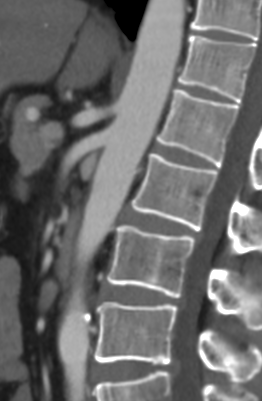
CT angiography of the abdomen, sagittal view.
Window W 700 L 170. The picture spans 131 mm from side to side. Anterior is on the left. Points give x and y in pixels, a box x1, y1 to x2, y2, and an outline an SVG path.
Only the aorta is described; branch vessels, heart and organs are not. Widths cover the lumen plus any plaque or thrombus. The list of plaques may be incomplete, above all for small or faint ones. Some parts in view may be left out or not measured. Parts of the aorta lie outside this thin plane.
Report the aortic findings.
[{"segment": "aorta from the descending thoracic part to the abdominal part", "location": "outline M152 0H182L179 51L171 81L120 209L88 257H79V238L85 219L79 217L81 206L86 192L93 190L98 164L106 147L101 143L102 134L117 119L113 106L119 101L130 75L138 38Z", "finding": "single lumen, without aneurysm or stenosis", "size": "up to about 21 mm wide on this picture"},
{"segment": "abdominal aorta", "location": "x1=59 y1=300 x2=89 y2=357", "finding": "no aneurysm, dissection or stenosis", "size": "greatest width here about 14 mm", "calcified plaque": "(x=87, y=317)"}]